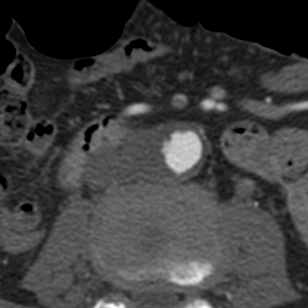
Axial CT angiogram image of the abdomen.
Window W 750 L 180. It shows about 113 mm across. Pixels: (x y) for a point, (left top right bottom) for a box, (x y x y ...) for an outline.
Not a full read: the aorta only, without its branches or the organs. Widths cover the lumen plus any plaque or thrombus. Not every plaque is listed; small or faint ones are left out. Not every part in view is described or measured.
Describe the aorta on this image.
Abdominal aorta: (150 125 204 176)
- finding: no aneurysm, dissection or stenosis
- size: 21 x 19 mm
- contrast-filled lumen: outline (174 132 192 132 200 141 198 160 181 173 176 173 166 163 163 151 165 141 169 141), about 380 HU
- non-calcified plaque or thrombus: outline (172 125 194 128 193 131 174 131 171 138 164 141 162 151 165 163 174 170 173 176 163 173 150 154 154 137 163 128), along the right wall, about 30 HU